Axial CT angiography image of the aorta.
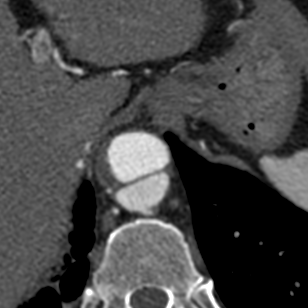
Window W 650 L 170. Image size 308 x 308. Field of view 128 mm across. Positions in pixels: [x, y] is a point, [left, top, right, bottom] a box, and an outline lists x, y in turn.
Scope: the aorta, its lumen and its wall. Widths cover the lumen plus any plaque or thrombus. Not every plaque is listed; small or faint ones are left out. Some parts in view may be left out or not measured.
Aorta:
Aorta [96, 131, 169, 212]: dissection, measuring 34 by 30 mm. True lumen: outline [161, 170, 167, 173, 169, 185, 164, 196, 148, 212, 130, 211, 117, 201, 117, 189, 140, 188], on the posterior side. False lumen: [135, 157], on the anterior side, near 390 HU. Non-calcified plaque or thrombus: [102, 168], on the right side, about 20 HU.
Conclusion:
Dissection of the aorta.